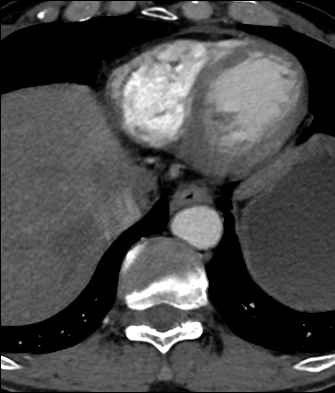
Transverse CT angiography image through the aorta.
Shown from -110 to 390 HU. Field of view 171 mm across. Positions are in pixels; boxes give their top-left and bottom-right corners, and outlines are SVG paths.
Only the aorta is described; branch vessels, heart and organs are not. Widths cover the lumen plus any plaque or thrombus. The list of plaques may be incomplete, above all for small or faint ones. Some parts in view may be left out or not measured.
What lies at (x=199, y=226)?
Patent lumen of the aorta.
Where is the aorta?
x1=172 y1=206 x2=220 y2=248.
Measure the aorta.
Measuring 26 by 21 mm.
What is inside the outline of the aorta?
Patent lumen: near 220 HU.
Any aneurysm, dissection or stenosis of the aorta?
Single lumen, without aneurysm or stenosis.